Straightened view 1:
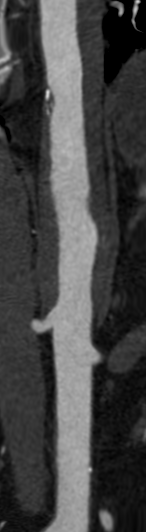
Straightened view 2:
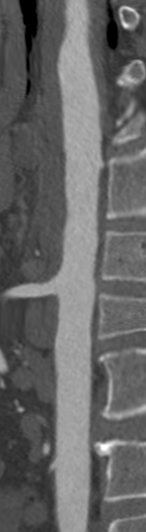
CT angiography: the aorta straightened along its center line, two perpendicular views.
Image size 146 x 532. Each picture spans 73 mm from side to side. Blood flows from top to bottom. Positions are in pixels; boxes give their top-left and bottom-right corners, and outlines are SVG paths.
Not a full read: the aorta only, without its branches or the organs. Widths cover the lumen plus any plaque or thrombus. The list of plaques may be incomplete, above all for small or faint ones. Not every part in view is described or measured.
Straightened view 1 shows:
Aorta from the descending thoracic part to the abdominal part x1=39 y1=0 x2=113 y2=325: non-enhancing wall thickening beside a narrowed lumen, greatest width here about 34 mm. Contrast-filled lumen: outline M40 0L76 1L88 209L98 240L90 275V323L52 310L59 295V229L49 178L52 160L47 120L54 98L45 93L49 87L42 48Z. Wall thickening: outline M44 148L48 149L51 160L50 172L46 175H43L39 167Z; outline M46 191L53 200L56 222L54 234L57 240L55 242L57 299L54 304L49 305L46 304L43 280L45 243L42 235L44 229L41 224L42 218L39 213V204L43 201L45 197L43 194Z; outline M84 0H100L103 9L98 15L100 73L96 87L113 242L104 280L106 297L100 302L93 292L95 259L102 244L99 217L89 205L92 183L84 97L88 65L77 38Z.
Abdominal aorta outline M55 311L72 320L88 323L91 344L99 353L98 362L91 366L90 470L85 531H45L56 517L57 510V375L53 333L50 327L42 328L40 324L49 312Z: single lumen, without aneurysm or stenosis, greatest width here about 20 mm.
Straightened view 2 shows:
Aorta from the descending thoracic part to the abdominal part x1=35 y1=0 x2=103 y2=324: non-enhancing thickening of the wall that narrows the lumen, greatest width here about 30 mm. Contrast-filled lumen: (x=82, y=170). Wall thickening: (x=50, y=43); (x=96, y=23).
Abdominal aorta x1=54 y1=314 x2=92 y2=531: no aneurysm, dissection or stenosis, greatest width here about 18 mm.
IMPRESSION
Non-enhancing wall thickening of the descending aorta and abdominal aorta.